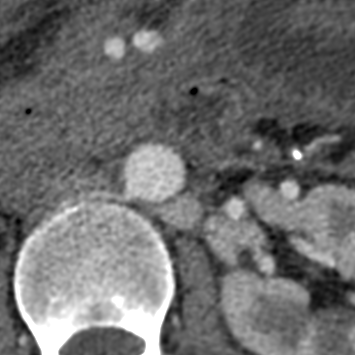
CT angiography of the abdomen, axial slice.
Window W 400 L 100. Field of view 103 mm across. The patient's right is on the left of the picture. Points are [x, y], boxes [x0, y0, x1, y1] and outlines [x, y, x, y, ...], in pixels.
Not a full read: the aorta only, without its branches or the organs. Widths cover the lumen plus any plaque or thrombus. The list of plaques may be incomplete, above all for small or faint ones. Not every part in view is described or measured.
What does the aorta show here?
Abdominal aorta: [123, 143, 184, 202]
- finding: single lumen, without aneurysm or stenosis
- size: diameter about 18 mm